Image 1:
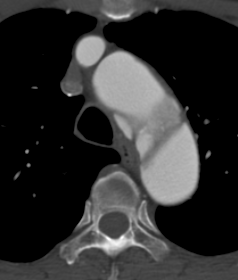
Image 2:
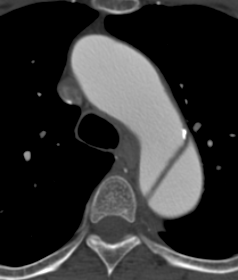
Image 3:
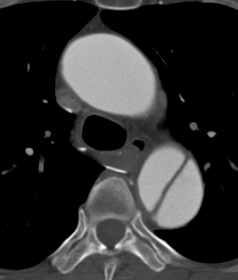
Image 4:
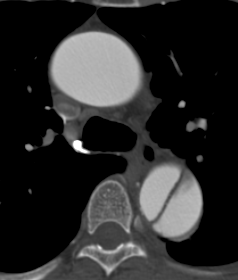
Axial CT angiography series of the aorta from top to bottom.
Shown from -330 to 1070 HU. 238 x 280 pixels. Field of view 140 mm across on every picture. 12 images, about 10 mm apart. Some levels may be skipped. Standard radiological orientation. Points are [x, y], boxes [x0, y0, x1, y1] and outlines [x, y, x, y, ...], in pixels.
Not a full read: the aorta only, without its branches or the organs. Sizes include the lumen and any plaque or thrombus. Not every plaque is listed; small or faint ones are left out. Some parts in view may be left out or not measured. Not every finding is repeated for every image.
Image 1. Aortic arch outline [98, 51, 107, 54, 114, 51, 127, 52, 144, 64, 177, 102, 180, 119, 188, 124, 195, 137, 198, 156, 196, 187, 181, 202, 158, 203, 143, 185, 139, 170, 140, 158, 133, 142, 123, 133, 112, 112, 98, 100, 94, 92, 89, 63]: partly dissected, seen along its length, about 35 mm in width. True lumen: [129, 91]. False lumen: [174, 166]; [176, 111].
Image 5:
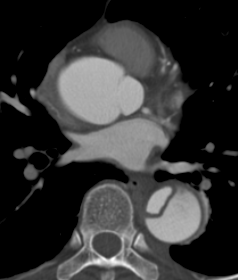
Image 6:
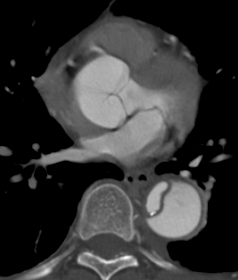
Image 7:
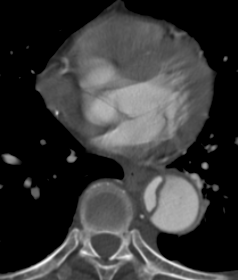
Image 6. Descending thoracic aorta outline [162, 181, 188, 183, 192, 186, 197, 186, 204, 195, 205, 224, 190, 237, 165, 237, 159, 235, 148, 225, 147, 196, 150, 190, 158, 182]: dissection, diameter about 36 mm. True lumen: [153, 199], along the right anterior wall. False lumen: [180, 212], about 610 HU. Wall calcification: [152, 213], along the right wall.
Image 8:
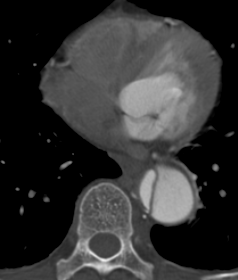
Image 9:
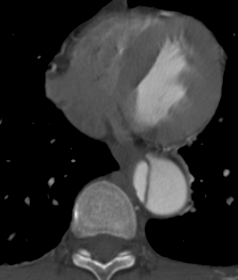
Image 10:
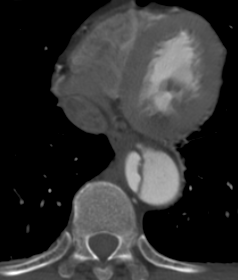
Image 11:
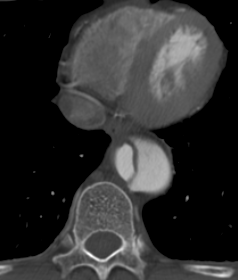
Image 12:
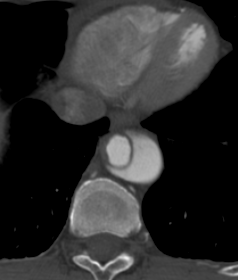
Image 8. Descending thoracic aorta outline [157, 165, 172, 167, 182, 173, 190, 173, 194, 177, 198, 207, 191, 219, 173, 223, 160, 222, 145, 211, 139, 195, 139, 183, 145, 173]: dissection, with two lumens, diameter about 35 mm. True lumen: [146, 185], along the right wall. False lumen: [172, 189], about 590 HU.
Summary:
Dissection of the aortic arch and descending thoracic aorta, seen from images 1 to 12, widest on image 4 (short axis about 38 mm). Mild dilatation of the ascending aorta, seen from images 3 to 4. The ascending aorta is spared: Stanford type B. Aortic wall calcification.